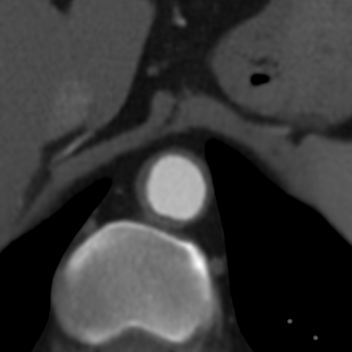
Transverse CT angiogram image through the aorta.
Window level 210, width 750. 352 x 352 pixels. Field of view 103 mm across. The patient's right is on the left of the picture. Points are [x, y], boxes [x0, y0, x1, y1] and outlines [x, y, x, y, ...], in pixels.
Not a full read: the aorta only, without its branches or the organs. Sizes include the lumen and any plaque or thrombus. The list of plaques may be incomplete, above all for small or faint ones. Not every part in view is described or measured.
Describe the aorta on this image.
Aorta: [146, 156, 205, 219]
- finding: not aneurysmal, dissected or narrowed
- size: diameter about 18 mm